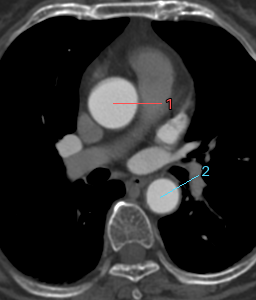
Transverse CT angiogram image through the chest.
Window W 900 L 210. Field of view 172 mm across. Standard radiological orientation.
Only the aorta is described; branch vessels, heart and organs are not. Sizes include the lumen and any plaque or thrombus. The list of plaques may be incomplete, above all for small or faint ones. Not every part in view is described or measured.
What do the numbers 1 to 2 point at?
1. Contrast-filled lumen of the proximal ascending aorta.
2. Contrast-filled lumen of the descending thoracic aorta.
No aneurysm, dissection or stenosis here.